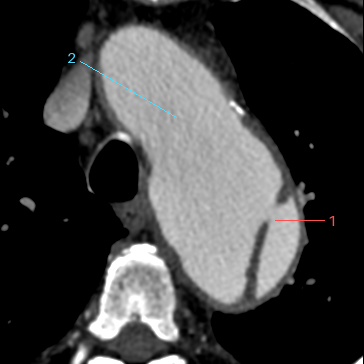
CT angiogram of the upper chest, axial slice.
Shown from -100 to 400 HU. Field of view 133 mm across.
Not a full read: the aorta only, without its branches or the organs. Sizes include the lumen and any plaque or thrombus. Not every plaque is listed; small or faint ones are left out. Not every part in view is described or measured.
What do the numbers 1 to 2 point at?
1. False lumen of the aortic arch.
2. True lumen of the aortic arch.
Dissection in part of the aortic arch.